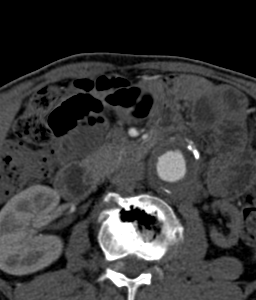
CT angiography of the abdomen, axial slice.
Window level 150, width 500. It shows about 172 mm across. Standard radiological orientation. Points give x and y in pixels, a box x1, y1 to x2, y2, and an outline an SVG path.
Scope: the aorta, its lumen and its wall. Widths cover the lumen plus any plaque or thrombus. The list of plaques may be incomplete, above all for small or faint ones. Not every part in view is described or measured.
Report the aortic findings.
Abdominal aorta: x1=148 y1=140 x2=198 y2=190
- finding: aneurysmal dilatation
- size: measuring 35 by 34 mm
- patent lumen: (x=172, y=168)
- non-calcified wall material: (x=191, y=164), nearly circumferential
- calcified plaque: (x=194, y=151), along the left anterior wall